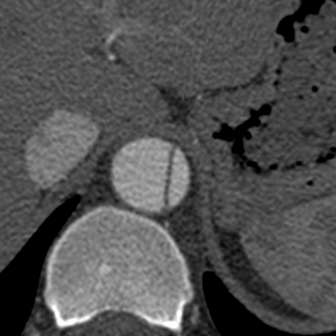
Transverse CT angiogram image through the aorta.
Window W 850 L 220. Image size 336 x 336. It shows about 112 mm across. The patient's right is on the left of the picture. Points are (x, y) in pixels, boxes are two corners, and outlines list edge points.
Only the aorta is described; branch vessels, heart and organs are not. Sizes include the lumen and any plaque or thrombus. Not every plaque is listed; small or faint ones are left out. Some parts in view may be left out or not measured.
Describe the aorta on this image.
Aorta: (113, 139)-(187, 211)
- finding: dissection
- size: diameter about 25 mm
- true lumen: outline (177, 151) (183, 154) (187, 164) (187, 184) (181, 198) (171, 205) (168, 194), along the left wall, near 310 HU
- false lumen: outline (140, 139) (158, 139) (171, 146) (163, 180) (163, 204) (158, 211) (134, 207) (113, 184) (113, 160) (128, 143), about 290 HU